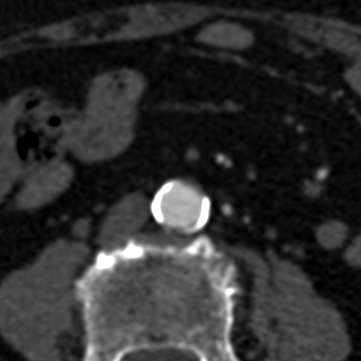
Transverse CT angiogram image through the abdomen.
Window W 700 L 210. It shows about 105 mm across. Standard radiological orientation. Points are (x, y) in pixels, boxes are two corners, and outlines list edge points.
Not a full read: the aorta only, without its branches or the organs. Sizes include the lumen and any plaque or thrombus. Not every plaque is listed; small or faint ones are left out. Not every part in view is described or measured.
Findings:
Abdominal aorta outline (169, 181) (195, 188) (209, 200) (209, 216) (196, 231) (164, 226) (152, 216) (152, 200): not aneurysmal, dissected or narrowed, 18 x 14 mm. Lumen: (181, 207), near 340 HU. Calcified plaque: (155, 208), along the right wall; (203, 218), along the left wall.
IMPRESSION
No aneurysm, dissection or stenosis here. Atherosclerosis, with aortic wall calcification.